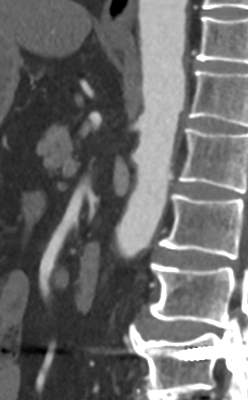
CT angiography of the abdomen, sagittal view.
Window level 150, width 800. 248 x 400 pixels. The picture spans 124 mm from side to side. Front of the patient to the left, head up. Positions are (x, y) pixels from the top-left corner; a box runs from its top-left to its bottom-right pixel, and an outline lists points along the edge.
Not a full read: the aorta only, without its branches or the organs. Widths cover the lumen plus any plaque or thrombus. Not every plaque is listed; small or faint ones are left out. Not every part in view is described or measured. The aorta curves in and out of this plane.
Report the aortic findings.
Aorta from the descending thoracic part to the abdominal part outline (140, 0) (190, 5) (184, 38) (189, 45) (182, 54) (187, 111) (176, 123) (181, 140) (161, 225) (145, 253) (120, 261) (111, 245) (131, 184) (138, 181) (130, 158) (145, 107) (140, 33) (133, 27): no aneurysm, dissection or stenosis, greatest width here about 24 mm. Non-calcified wall material: outline (114, 236) (117, 237) (118, 246) (126, 257) (132, 257) (142, 249) (147, 251) (131, 261) (120, 261) (111, 248); (137, 27); outline (177, 132) (180, 133) (181, 140) (177, 144) (176, 155) (173, 157) (174, 136).